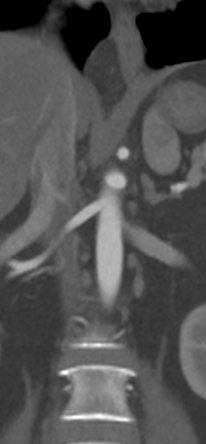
CT angiography of the abdomen, coronal view.
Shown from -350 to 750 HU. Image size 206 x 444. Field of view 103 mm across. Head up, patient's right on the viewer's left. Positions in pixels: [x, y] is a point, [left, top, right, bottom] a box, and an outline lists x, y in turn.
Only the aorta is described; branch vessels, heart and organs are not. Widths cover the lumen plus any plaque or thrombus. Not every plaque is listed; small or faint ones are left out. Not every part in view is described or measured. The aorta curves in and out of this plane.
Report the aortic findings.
Abdominal aorta: outline [109, 172, 121, 172, 126, 182, 116, 194, 120, 217, 123, 221, 120, 279, 115, 296, 106, 298, 96, 272, 96, 235, 99, 216, 91, 212, 87, 206, 98, 200, 106, 185, 105, 176]
- finding: normal
- size: only partly in this plane